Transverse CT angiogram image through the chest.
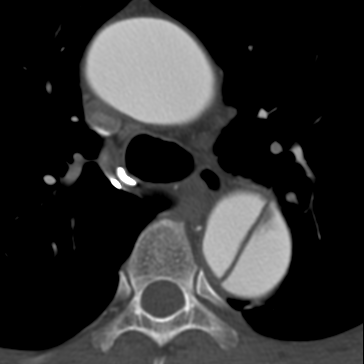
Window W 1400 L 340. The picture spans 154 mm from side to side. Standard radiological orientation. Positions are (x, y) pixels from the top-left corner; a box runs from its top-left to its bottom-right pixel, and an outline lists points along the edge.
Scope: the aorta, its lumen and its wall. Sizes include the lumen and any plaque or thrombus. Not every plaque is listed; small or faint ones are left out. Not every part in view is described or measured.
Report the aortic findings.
[{"segment": "ascending aorta", "location": "(85, 17)-(214, 125)", "finding": "wider than usual", "size": "short axis about 44 mm (oblique cut)"},
{"segment": "descending thoracic aorta", "location": "(202, 183)-(290, 304)", "finding": "dissection, with two lumens", "size": "short axis about 36 mm (oblique cut)", "true lumen": "outline (236, 191) (260, 194) (265, 199) (265, 206) (247, 231) (243, 242) (239, 244) (227, 271) (217, 277) (202, 254) (202, 238) (209, 237) (204, 231) (206, 224) (220, 201), along the right anterior wall", "false lumen": "outline (273, 200) (289, 231) (290, 251) (285, 256) (290, 257) (290, 260) (281, 280) (266, 296) (261, 296) (258, 303) (255, 298) (244, 298) (227, 292) (220, 285) (220, 281) (233, 269) (248, 239) (263, 218) (269, 201), along the left posterior wall, near 620 HU", "non-calcified plaque or thrombus": "(243, 187), on the anterior side, about 100 HU"}]
The ascending aorta is spared here and on the rest of the scan: Stanford type B.